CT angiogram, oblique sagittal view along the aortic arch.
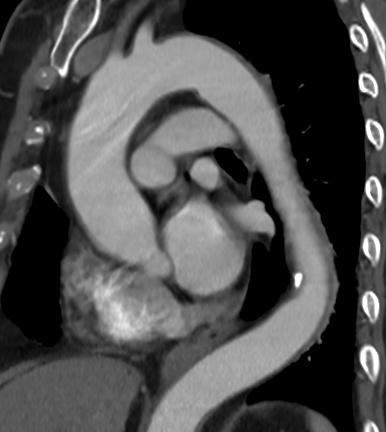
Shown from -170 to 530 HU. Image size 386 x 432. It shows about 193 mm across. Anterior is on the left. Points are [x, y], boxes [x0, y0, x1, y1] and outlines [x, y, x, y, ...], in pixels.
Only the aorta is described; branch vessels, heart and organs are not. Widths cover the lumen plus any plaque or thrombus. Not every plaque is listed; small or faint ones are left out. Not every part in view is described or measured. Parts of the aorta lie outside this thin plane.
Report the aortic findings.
Aorta from the ascending part to the diaphragm [69, 37, 335, 431]: single lumen, without aneurysm or stenosis, up to about 30 mm wide on this picture. Non-calcified wall material: [295, 293]; [296, 263]; outline [328, 269, 331, 270, 331, 283, 335, 285, 333, 300, 330, 303, 326, 322, 313, 334, 324, 312]. Wall calcification: [297, 279].